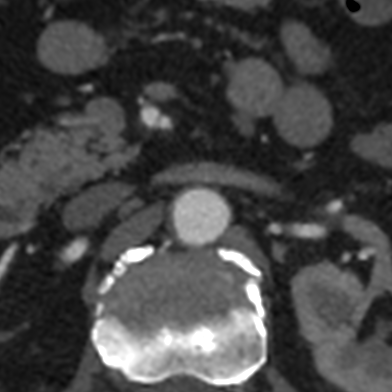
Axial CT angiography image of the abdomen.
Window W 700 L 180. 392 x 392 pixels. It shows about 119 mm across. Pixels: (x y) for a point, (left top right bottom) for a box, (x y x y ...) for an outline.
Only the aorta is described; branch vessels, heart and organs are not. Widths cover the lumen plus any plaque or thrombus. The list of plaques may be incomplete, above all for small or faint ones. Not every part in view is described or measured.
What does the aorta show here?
[{"segment": "abdominal aorta", "location": "(176 191 226 241)", "finding": "not aneurysmal, dissected or narrowed", "size": "about 16 mm across"}]